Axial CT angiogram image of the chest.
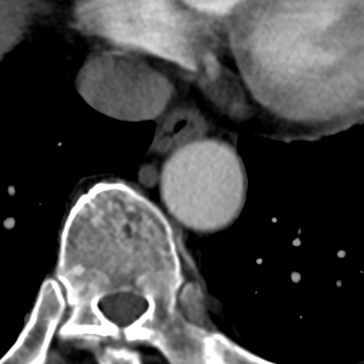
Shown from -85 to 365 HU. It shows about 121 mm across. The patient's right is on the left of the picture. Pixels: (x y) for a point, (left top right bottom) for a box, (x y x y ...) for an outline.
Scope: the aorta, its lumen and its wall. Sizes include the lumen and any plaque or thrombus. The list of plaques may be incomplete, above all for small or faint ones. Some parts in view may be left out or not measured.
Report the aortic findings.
Descending thoracic aorta (164 143 242 227): single lumen, without aneurysm or stenosis, diameter about 28 mm. Lumen: near 210 HU.